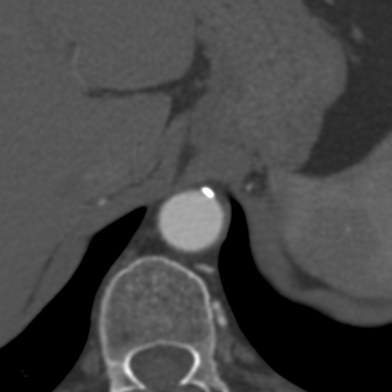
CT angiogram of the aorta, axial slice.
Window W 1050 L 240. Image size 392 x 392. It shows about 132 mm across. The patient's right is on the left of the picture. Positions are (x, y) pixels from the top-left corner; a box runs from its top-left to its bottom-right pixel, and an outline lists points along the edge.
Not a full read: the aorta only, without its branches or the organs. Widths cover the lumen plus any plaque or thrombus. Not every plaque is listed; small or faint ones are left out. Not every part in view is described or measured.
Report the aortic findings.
Aorta (160, 187)-(222, 250): single lumen, without aneurysm or stenosis, about 22 mm across. Calcified plaque: (208, 192), on the left anterior side.